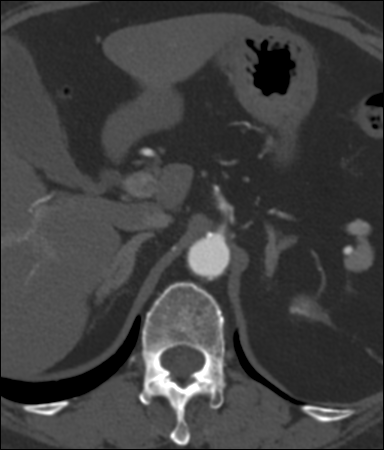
CT angiography of the aorta, axial slice.
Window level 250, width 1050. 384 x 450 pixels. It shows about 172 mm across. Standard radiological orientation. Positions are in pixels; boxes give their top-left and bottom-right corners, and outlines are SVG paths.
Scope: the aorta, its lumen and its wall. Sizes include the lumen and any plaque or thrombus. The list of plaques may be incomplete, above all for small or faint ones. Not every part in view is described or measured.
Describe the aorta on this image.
Aorta outline M201 237L223 239L230 249L228 265L215 278L198 275L188 265L189 246Z: not aneurysmal, dissected or narrowed, diameter about 19 mm.